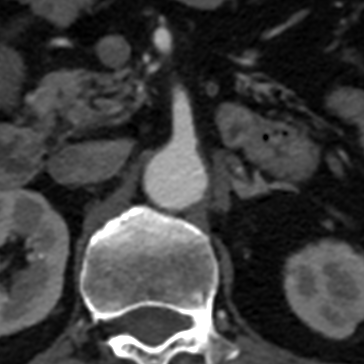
CT angiogram of the aorta, axial slice.
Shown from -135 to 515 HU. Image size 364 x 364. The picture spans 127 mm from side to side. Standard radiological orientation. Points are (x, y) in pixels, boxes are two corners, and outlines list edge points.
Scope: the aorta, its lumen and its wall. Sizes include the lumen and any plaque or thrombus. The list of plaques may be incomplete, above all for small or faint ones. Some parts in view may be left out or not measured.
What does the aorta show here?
[{"segment": "aorta", "location": "(148, 148)-(204, 207)", "finding": "single lumen, without aneurysm or stenosis", "size": "measuring 21 by 20 mm"}]